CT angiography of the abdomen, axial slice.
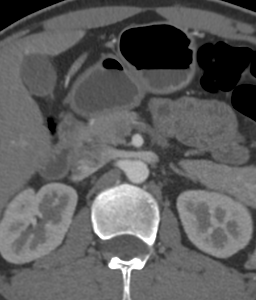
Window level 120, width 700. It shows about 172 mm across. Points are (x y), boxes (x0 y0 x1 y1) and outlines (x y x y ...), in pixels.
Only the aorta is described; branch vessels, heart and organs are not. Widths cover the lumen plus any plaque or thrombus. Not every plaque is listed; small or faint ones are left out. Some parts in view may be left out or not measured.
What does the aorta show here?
Abdominal aorta (121 160 147 182): unremarkable, short axis about 14 mm (oblique cut).